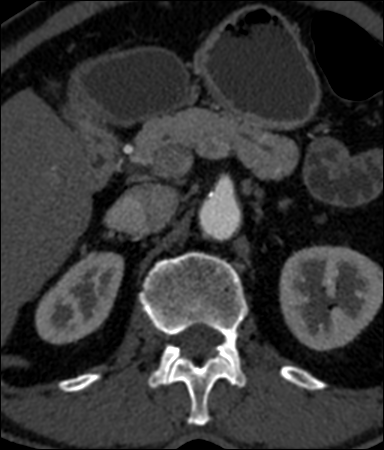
CT angiogram of the aorta, axial slice.
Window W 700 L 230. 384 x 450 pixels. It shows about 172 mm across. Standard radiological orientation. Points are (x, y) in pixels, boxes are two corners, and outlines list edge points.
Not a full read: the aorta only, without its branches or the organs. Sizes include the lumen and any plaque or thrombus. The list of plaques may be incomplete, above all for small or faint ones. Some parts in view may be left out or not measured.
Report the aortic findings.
Aorta outline (210, 195) (230, 195) (237, 208) (236, 225) (226, 237) (216, 237) (209, 233) (201, 222) (201, 212): no aneurysm, dissection or stenosis, 20 x 16 mm. Lumen: about 330 HU.